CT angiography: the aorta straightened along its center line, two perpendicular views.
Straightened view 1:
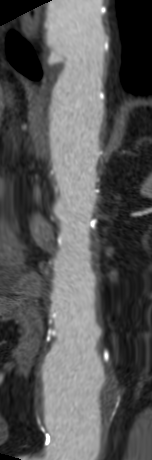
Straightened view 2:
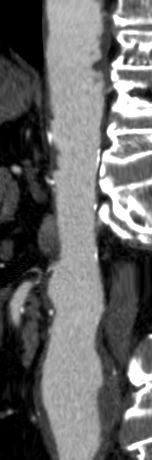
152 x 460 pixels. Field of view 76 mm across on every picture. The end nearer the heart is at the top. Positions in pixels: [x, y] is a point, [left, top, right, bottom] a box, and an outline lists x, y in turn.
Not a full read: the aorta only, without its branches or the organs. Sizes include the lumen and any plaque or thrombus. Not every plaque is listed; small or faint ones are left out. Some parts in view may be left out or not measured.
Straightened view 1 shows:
Aorta from the descending thoracic part to the abdominal part [43, 0, 108, 247]: wider than usual in the descending part, up to about 31 mm wide on this picture. Non-calcified wall material: outline [46, 44, 53, 50, 48, 61, 52, 64, 63, 61, 65, 65, 53, 88, 50, 107, 44, 101, 44, 91, 50, 86, 46, 82, 48, 78, 45, 72, 47, 53, 44, 47]; outline [90, 229, 94, 233, 94, 246, 92, 247, 89, 246]; [99, 164]. Calcified plaque: [92, 223]; [103, 9].
Abdominal aorta [35, 246, 122, 459]: aneurysm, greatest width here about 40 mm. Patent lumen: outline [73, 246, 87, 248, 90, 253, 88, 262, 94, 279, 92, 308, 99, 329, 94, 350, 102, 367, 103, 382, 96, 397, 99, 442, 94, 459, 54, 459, 46, 455, 51, 440, 45, 422, 43, 366, 57, 340, 54, 330, 56, 314, 51, 312, 54, 264, 61, 247], near 260 HU. Non-calcified wall material: outline [36, 393, 44, 396, 43, 416, 35, 412]; outline [95, 283, 98, 284, 97, 293, 101, 298, 98, 317, 104, 326, 102, 329, 95, 322, 93, 308]; outline [98, 338, 103, 343, 104, 352, 102, 354, 110, 363, 118, 391, 116, 405, 110, 417, 111, 424, 107, 427, 104, 453, 101, 459, 95, 459, 100, 442, 97, 397, 104, 382, 103, 367, 95, 350]. Calcified plaque: [47, 441].
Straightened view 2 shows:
Aorta from the descending thoracic part to the abdominal part [42, 0, 110, 251]: mild dilatation in the descending part, greatest width here about 32 mm. Non-calcified wall material: [46, 35]; [100, 66]. Calcified plaque: [98, 158].
Abdominal aorta [34, 243, 121, 459]: aneurysm, up to about 41 mm wide on this picture. Patent lumen: [71, 374]. Non-calcified wall material: [46, 425]; [106, 399].
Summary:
Mild dilatation of the descending aorta. Aneurysm of the abdominal aorta. Calcified plaque and non-calcified plaque or thrombus.